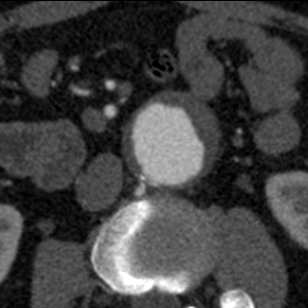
CT angiogram of the abdomen, axial slice.
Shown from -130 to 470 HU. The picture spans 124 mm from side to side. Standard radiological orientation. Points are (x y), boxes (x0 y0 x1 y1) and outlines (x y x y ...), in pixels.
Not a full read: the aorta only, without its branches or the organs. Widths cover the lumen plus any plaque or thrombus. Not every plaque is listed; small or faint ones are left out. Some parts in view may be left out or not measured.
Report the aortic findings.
Abdominal aorta outline (163 95 180 95 202 105 214 120 219 134 219 150 214 164 202 179 186 188 163 189 144 183 126 157 125 134 131 117 146 102): aneurysmal, diameter about 38 mm. Patent lumen: (167 146), near 270 HU. Non-calcified plaque or thrombus: outline (133 116 136 118 130 137 134 141 135 157 142 169 140 172 135 172 131 167 125 151 126 127), on the right side; outline (163 95 180 95 202 105 214 120 219 134 219 150 214 164 202 179 186 188 157 187 158 184 175 185 185 182 198 172 203 159 203 144 184 109 165 106 161 102 154 102 142 110 140 108 146 102), along the left wall.